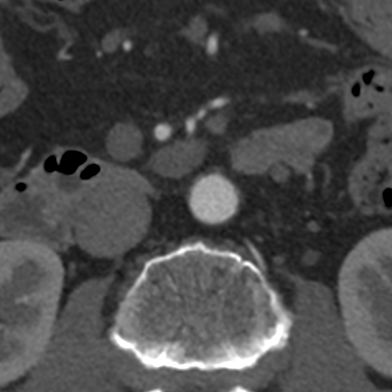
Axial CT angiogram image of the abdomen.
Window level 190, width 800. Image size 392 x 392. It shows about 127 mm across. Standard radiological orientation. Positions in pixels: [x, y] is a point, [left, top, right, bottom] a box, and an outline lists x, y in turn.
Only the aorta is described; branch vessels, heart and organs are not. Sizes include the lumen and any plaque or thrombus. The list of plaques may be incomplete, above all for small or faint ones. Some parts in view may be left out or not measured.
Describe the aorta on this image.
Abdominal aorta [193, 176, 233, 219]: not aneurysmal, dissected or narrowed, diameter about 14 mm.